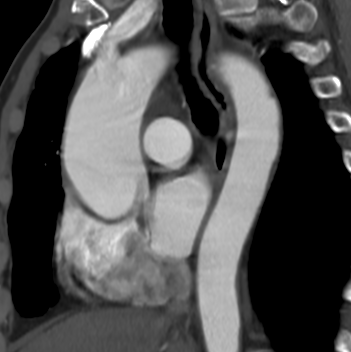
CT angiogram, oblique sagittal view along the aortic arch.
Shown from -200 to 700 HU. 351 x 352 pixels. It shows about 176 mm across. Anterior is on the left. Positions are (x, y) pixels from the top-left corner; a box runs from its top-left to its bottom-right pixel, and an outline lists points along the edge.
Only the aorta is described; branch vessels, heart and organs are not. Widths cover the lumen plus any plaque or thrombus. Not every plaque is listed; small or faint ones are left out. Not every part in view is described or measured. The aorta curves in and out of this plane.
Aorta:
Aorta from the ascending part to the arch (64, 45)-(164, 164): borderline calibre in the ascending part; not dissected or narrowed, greatest width here about 36 mm.
Aorta from the descending thoracic part to the diaphragm outline (225, 56) (249, 63) (262, 77) (277, 110) (277, 148) (261, 198) (241, 243) (234, 273) (237, 349) (209, 351) (198, 301) (200, 248) (225, 185) (238, 135) (238, 111) (232, 89) (222, 73) (222, 58): not aneurysmal, dissected or narrowed, only partly in this plane.
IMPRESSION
Borderline calibre of the ascending aorta.